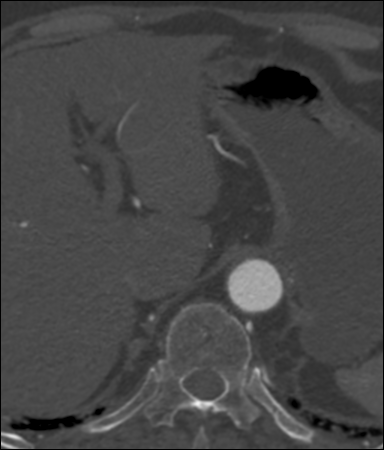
Transverse CT angiogram image through the aorta.
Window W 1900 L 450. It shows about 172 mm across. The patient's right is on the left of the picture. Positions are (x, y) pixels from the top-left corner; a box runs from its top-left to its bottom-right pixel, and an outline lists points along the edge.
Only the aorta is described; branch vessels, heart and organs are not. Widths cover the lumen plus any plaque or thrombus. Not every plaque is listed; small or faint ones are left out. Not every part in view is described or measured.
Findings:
Aorta (227, 258)-(282, 312): no aneurysm, dissection or stenosis, about 25 mm across. Contrast-filled lumen: about 720 HU.
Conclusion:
No aneurysm, dissection or stenosis here.